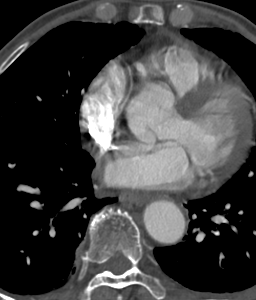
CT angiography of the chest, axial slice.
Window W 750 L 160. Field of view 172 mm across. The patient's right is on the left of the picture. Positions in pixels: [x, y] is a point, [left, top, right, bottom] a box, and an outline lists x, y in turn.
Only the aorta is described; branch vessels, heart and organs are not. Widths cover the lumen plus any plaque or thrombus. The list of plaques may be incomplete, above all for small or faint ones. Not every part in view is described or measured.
FINDINGS
Descending aorta [144, 201, 187, 244]: no aneurysm, dissection or stenosis, diameter about 30 mm.
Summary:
No aneurysm, dissection or stenosis here.